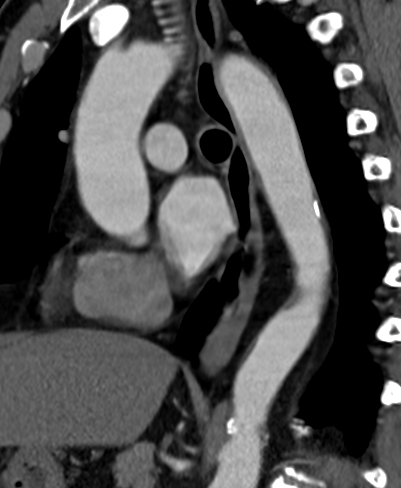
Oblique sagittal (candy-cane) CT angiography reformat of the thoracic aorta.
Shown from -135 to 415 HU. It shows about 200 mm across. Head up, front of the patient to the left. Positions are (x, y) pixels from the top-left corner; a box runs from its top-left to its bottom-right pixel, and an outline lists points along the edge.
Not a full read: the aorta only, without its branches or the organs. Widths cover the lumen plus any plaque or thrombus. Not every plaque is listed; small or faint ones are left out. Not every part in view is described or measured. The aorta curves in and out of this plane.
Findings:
Aorta from the ascending part to the arch (74, 45)-(173, 222): not aneurysmal, dissected or narrowed, up to about 33 mm wide on this picture.
Aorta from the descending thoracic part to the diaphragm outline (230, 56) (255, 61) (273, 78) (325, 226) (324, 304) (266, 406) (253, 487) (213, 487) (222, 442) (232, 439) (226, 419) (235, 414) (229, 408) (243, 357) (300, 284) (294, 252) (224, 94) (219, 74): no aneurysm, dissection or stenosis, greatest width here about 25 mm. Non-calcified plaque or thrombus: (261, 431); (298, 294); (324, 292). Calcified plaque: (229, 425); (316, 208).
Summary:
No aneurysm, dissection or stenosis here. Atherosclerosis, with calcified and non-calcified wall material.